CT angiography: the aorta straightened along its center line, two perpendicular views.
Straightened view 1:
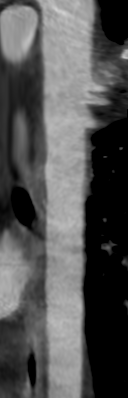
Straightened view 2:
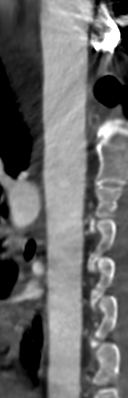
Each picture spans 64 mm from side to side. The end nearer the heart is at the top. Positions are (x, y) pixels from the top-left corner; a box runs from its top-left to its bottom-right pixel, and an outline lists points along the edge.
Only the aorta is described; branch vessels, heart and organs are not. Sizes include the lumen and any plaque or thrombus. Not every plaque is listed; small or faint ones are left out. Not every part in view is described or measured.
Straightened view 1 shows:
Aorta from the ascending part to the descending thoracic part outline (37, 0) (92, 1) (90, 75) (102, 88) (93, 93) (93, 102) (85, 105) (93, 124) (83, 130) (79, 397) (50, 397) (46, 328) (48, 199) (44, 175) (48, 144) (43, 115) (43, 13): unremarkable, up to about 24 mm wide on this picture.
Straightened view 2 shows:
Aorta from the ascending part to the descending thoracic part outline (43, 0) (89, 0) (92, 7) (91, 19) (86, 24) (85, 48) (83, 131) (86, 142) (77, 397) (51, 397) (49, 381) (50, 289) (47, 273) (50, 262) (43, 175): unremarkable, greatest width here about 22 mm.
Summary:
Normal aorta here.